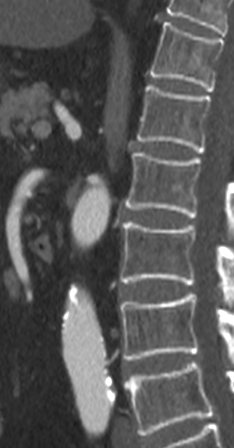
CT angiography of the abdomen, sagittal view.
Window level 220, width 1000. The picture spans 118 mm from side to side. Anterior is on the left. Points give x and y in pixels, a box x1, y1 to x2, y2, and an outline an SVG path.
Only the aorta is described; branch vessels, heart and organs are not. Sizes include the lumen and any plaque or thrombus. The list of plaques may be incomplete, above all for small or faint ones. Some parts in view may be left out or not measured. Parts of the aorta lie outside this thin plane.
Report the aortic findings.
Abdominal aorta: outline M86 176H97L100 179L110 202L106 224L102 232L90 244H81L73 232L72 222L79 199L85 191L93 187Z
- finding: no aneurysm, dissection or stenosis
- size: greatest width here about 17 mm
Abdominal aorta: outline M75 284L80 285L84 296L91 303L105 349V365L113 382L110 387L114 397L106 422H82L74 386L66 365V352L61 329L67 309V299Z
- finding: no aneurysm, dissection or stenosis
- size: up to about 20 mm wide on this picture
- wall calcification: (x=73, y=292); (x=104, y=371); (x=109, y=381)